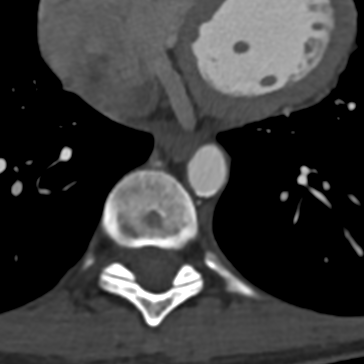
Transverse CT angiography image through the chest.
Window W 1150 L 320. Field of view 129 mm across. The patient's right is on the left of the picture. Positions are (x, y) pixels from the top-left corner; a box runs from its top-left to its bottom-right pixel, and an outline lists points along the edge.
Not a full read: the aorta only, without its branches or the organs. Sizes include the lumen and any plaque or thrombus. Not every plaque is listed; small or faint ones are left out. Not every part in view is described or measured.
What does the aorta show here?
Descending thoracic aorta: (189, 146)-(222, 195)
- finding: single lumen, without aneurysm or stenosis
- size: short axis about 12 mm (oblique cut)
- patent lumen: near 470 HU
- wall calcification: (208, 193), along the posterior wall